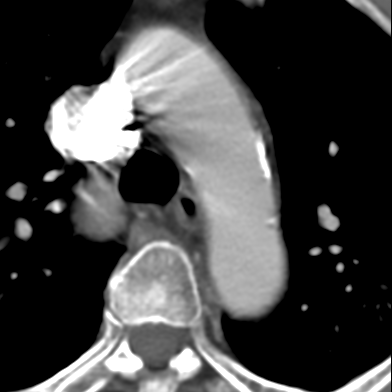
Axial CT angiogram image of the upper chest.
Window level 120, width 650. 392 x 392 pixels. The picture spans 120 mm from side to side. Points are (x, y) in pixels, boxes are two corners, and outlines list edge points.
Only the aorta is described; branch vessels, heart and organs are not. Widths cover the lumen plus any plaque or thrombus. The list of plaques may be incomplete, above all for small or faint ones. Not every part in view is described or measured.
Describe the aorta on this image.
Aortic arch outline (155, 28) (172, 28) (204, 47) (235, 87) (248, 122) (262, 134) (281, 281) (256, 312) (237, 314) (221, 300) (210, 272) (210, 219) (192, 179) (168, 146) (168, 137) (127, 97) (120, 81) (120, 54) (138, 34): single lumen, without aneurysm or stenosis, cut lengthwise, about 26 mm wide. Calcified plaque: (261, 152).